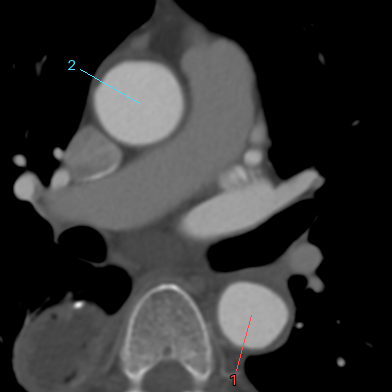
CT angiography of the chest, axial slice.
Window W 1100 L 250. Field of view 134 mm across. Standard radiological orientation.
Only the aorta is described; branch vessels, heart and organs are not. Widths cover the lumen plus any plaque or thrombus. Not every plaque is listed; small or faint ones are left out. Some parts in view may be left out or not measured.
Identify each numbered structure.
1. Lumen of the descending aorta.
2. Lumen of the ascending aorta.
No aneurysm, dissection or stenosis here.